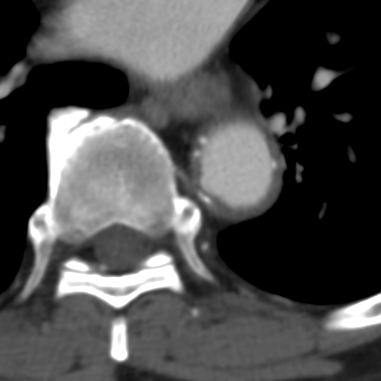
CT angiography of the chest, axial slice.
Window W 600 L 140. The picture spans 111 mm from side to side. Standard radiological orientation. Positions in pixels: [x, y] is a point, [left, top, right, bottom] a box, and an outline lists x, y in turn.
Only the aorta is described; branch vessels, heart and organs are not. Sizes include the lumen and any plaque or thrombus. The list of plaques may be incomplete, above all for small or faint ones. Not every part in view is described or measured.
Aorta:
Descending aorta [192, 126, 283, 215]: no aneurysm, dissection or stenosis, diameter about 27 mm. Contrast-filled lumen: outline [229, 126, 255, 129, 265, 141, 274, 166, 265, 193, 253, 203, 232, 206, 201, 184, 201, 138, 209, 140], about 240 HU. Non-calcified plaque or thrombus: [198, 169], on the right side; [219, 204], on the posterior side; [276, 186], on the left side.
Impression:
No aneurysm, dissection or stenosis here. Atherosclerosis, with non-calcified plaque or thrombus.